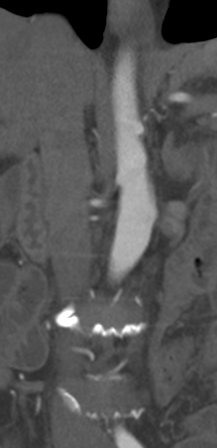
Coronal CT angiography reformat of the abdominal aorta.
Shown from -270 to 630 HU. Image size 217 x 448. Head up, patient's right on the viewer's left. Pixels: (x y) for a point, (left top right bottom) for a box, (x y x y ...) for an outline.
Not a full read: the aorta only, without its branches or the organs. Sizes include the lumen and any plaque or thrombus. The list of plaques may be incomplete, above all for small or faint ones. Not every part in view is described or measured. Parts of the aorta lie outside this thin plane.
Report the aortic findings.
[{"segment": "aorta from the diaphragm to the abdominal part", "location": "outline (128 61 135 116 142 127 137 139 144 153 144 174 150 175 152 181 150 189 155 212 147 242 139 256 131 266 116 272 112 255 123 188 116 180 119 131 115 91 118 71)", "finding": "not aneurysmal, dissected or narrowed"}]